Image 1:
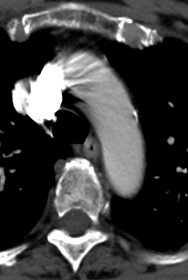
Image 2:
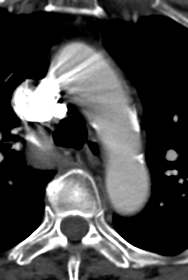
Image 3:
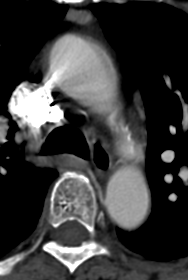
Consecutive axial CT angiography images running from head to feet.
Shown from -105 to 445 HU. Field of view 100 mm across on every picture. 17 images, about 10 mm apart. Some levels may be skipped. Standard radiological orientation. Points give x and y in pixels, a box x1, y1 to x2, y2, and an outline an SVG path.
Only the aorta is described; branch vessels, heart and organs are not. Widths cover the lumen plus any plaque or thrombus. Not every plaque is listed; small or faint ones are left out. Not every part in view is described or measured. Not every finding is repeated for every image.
Image 2. Aortic arch outline M72 42L91 47L102 55L120 81L128 103L134 108L148 189L142 205L129 213L118 211L106 191L107 154L95 128L88 122L91 105L76 101L54 77V60L59 50Z: not aneurysmal, dissected or narrowed, seen along its length, about 26 mm in width. Calcified plaque: (x=94, y=125); (x=136, y=125); (x=140, y=156).
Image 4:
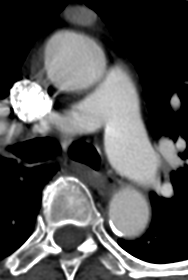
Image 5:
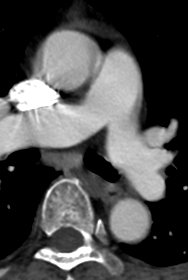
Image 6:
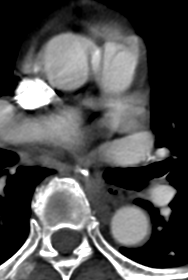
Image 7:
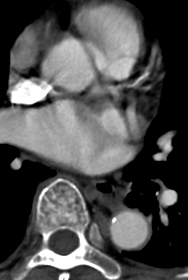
Image 5. Ascending aorta x1=39 y1=30 x2=94 y2=89: no aneurysm, dissection or stenosis, diameter about 31 mm. Descending aorta x1=110 y1=201 x2=148 y2=240: single lumen, without aneurysm or stenosis, about 21 mm across.
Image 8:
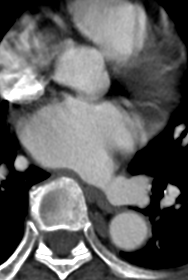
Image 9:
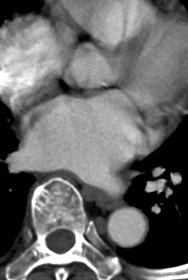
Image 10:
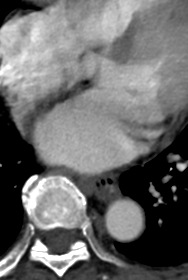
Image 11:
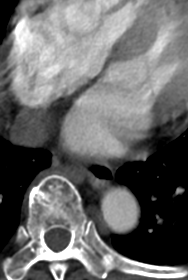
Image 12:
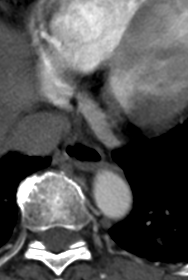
Image 11. Descending aorta x1=102 y1=189 x2=137 y2=230: single lumen, without aneurysm or stenosis, short axis about 19 mm (oblique cut).
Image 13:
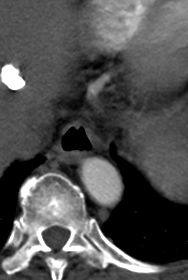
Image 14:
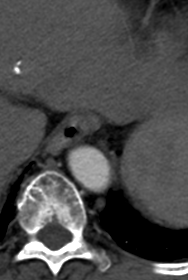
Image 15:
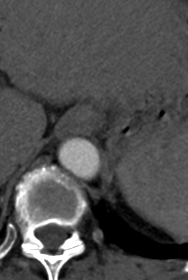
Image 15. Aorta x1=59 y1=138 x2=99 y2=177: not aneurysmal, dissected or narrowed, short axis about 19 mm (oblique cut).
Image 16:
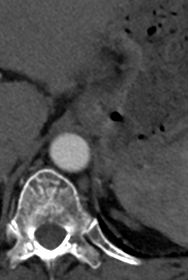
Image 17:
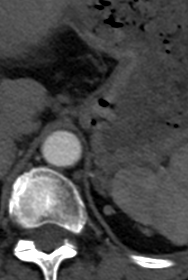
Image 16. Aorta x1=51 y1=133 x2=89 y2=170: no aneurysm, dissection or stenosis, 22 x 19 mm.
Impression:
No aneurysm, dissection or stenosis on these images. Atherosclerosis, with aortic wall calcification.